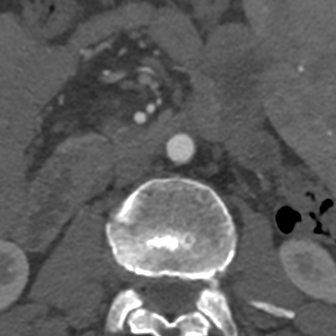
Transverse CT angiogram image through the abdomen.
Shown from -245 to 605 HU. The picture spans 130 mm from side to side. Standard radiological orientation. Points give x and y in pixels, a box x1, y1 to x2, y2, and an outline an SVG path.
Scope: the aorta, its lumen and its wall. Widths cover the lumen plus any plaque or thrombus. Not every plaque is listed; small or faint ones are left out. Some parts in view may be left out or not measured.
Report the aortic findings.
Abdominal aorta x1=168 y1=136 x2=192 y2=159: unremarkable, 10 x 9 mm. Patent lumen: near 350 HU.